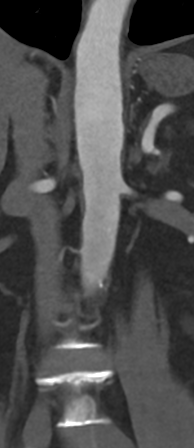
CT angiogram of the abdomen, coronal view.
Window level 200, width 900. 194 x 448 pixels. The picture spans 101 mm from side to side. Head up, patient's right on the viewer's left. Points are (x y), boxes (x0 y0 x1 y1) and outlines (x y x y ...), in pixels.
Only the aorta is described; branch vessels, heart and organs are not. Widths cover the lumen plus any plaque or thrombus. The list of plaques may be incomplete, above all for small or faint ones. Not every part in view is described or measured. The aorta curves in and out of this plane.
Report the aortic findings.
Aorta from the descending thoracic part to the abdominal part outline (94 0 129 0 118 44 123 125 119 168 126 188 119 195 117 232 103 280 103 292 96 292 82 279 80 249 83 243 84 194 83 183 80 182 82 175 75 168 75 163 79 162 74 121 76 47): single lumen, without dissection or stenosis; this cut does not show the true width, up to about 25 mm wide on this picture.